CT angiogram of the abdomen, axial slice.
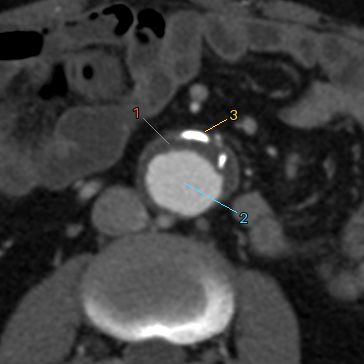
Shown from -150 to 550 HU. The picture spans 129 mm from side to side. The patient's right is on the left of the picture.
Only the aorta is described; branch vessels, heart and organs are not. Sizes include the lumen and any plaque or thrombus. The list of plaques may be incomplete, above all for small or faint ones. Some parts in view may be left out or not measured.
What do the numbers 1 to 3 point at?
1. Non-calcified plaque or thrombus in the abdominal aorta.
2. Lumen of the abdominal aorta.
3. Wall calcification in the abdominal aorta.
Aneurysm of the abdominal aorta. Calcified plaque and non-calcified plaque or thrombus.